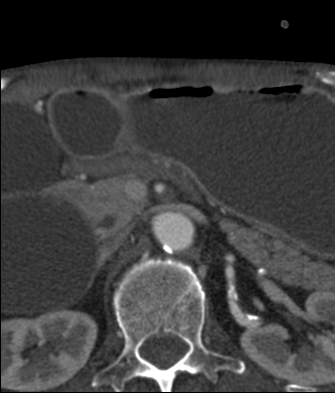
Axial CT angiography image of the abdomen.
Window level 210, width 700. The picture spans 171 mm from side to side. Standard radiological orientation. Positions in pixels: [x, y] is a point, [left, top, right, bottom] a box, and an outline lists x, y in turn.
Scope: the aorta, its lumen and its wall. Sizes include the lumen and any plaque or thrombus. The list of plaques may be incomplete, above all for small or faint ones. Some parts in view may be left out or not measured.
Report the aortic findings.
Abdominal aorta outline [163, 212, 181, 214, 189, 220, 193, 227, 190, 243, 175, 254, 169, 254, 162, 247, 162, 243, 153, 229, 153, 220]: not aneurysmal, dissected or narrowed, measuring 22 by 19 mm. Wall calcification: [167, 249], on the posterior side.